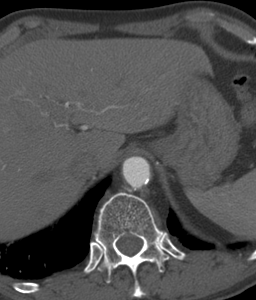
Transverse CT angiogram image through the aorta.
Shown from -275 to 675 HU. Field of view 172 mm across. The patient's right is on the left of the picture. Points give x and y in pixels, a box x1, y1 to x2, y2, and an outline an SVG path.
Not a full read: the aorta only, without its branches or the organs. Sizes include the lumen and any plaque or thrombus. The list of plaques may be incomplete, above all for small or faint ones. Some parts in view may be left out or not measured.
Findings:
Aorta x1=120 y1=155 x2=154 y2=189: no aneurysm, dissection or stenosis, about 24 mm across. Contrast-filled lumen: outline M131 157H140L145 160L148 164L150 175L136 188L132 187L123 174L124 162Z, about 380 HU. Non-calcified wall material: outline M143 156L148 158L153 164L154 177L148 186L140 189L139 188L143 184H147L144 182L146 180L148 182L151 175L149 164L142 157Z, along the left wall.
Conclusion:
No aneurysm, dissection or stenosis here. Atherosclerosis, with non-calcified plaque or thrombus.